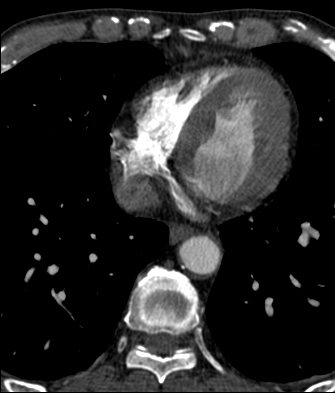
CT angiogram of the chest, axial slice.
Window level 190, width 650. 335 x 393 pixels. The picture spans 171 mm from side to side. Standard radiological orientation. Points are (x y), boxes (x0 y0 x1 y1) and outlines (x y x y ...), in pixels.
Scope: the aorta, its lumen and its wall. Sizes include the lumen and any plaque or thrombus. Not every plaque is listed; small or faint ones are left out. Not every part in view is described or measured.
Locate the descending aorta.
(181 237 218 273).
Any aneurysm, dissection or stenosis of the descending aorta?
Not aneurysmal, dissected or narrowed.
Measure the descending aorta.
About 19 mm across.
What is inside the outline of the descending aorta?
Contrast-filled lumen: near 280 HU.